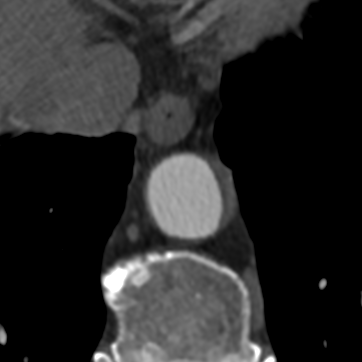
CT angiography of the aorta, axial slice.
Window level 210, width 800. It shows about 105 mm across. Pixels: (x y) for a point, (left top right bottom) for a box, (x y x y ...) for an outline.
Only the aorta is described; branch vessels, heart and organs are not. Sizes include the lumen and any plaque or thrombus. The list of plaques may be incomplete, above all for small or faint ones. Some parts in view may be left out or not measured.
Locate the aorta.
(150 156 231 236).
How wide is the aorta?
Measuring 25 by 23 mm.
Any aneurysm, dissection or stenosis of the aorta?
Single lumen, without aneurysm or stenosis.
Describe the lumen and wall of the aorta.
Contrast-filled lumen: about 320 HU. Non-calcified wall material: outline (214 167 225 176 231 191 231 206 223 221 219 220 221 196 211 170), along the left wall.